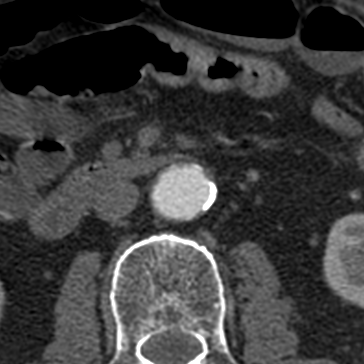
Axial CT angiogram image of the abdomen.
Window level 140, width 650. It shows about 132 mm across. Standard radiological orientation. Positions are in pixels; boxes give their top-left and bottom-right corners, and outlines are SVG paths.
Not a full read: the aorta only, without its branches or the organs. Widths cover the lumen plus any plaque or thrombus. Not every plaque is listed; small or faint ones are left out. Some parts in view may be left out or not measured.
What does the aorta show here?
[{"segment": "abdominal aorta", "location": "x1=149 y1=161 x2=216 y2=225", "finding": "single lumen, without aneurysm or stenosis", "size": "25 x 24 mm", "lumen": "(x=180, y=192)", "non-calcified plaque or thrombus": "(x=155, y=178), on the right anterior side; (x=174, y=221), on the posterior side", "calcified plaque": "(x=213, y=189), along the left wall"}]